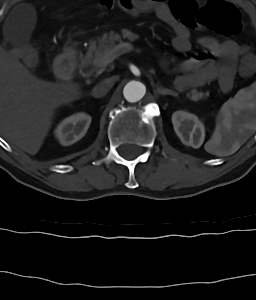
Axial CT angiography image of the aorta.
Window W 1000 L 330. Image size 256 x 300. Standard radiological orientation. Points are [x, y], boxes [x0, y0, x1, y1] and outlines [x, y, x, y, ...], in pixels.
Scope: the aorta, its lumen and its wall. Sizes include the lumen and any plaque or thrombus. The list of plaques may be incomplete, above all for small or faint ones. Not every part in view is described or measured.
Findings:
Aorta outline [133, 81, 138, 81, 144, 86, 144, 93, 137, 100, 130, 101, 124, 95, 124, 88, 128, 83]: single lumen, without aneurysm or stenosis.
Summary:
No aneurysm, dissection or stenosis here.